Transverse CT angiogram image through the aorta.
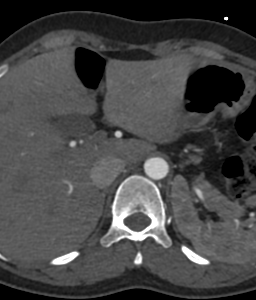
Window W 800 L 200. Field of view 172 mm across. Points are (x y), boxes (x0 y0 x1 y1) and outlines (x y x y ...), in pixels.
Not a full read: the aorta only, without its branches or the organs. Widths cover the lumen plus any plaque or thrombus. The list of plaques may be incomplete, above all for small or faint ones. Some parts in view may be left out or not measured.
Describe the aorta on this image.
Aorta (145 158 167 178): normal, measuring 16 by 14 mm.